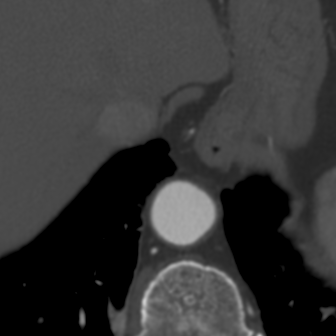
Transverse CT angiogram image through the aorta.
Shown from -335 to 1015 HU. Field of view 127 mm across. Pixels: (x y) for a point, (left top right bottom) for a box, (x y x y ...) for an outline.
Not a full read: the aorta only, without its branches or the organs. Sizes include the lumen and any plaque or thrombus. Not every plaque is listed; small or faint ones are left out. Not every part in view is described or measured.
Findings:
Aorta (151 181 216 246): not aneurysmal, dissected or narrowed, 26 x 24 mm.
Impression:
No aneurysm, dissection or stenosis here.